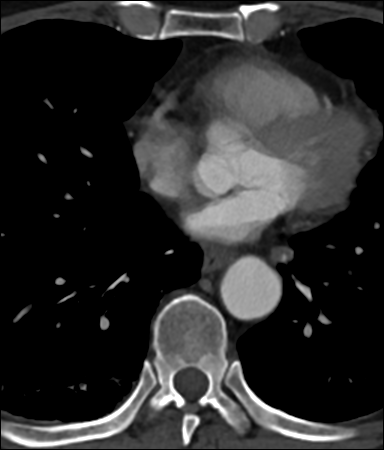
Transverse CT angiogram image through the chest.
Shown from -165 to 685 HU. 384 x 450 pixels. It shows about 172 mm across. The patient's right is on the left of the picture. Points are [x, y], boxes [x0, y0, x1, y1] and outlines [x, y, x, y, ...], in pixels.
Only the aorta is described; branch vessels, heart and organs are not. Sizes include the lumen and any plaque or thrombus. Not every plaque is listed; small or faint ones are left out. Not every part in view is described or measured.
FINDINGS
Descending thoracic aorta [222, 258, 279, 317]: no aneurysm, dissection or stenosis, 27 x 26 mm.
Impression:
No aneurysm, dissection or stenosis here.